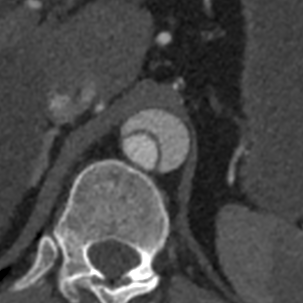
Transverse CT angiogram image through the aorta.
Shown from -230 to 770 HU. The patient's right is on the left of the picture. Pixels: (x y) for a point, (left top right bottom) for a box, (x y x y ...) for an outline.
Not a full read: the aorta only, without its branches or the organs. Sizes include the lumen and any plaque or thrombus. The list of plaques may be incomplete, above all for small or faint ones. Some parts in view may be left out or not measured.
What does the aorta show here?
Aorta outline (149 109 161 109 179 118 186 130 189 140 186 154 170 170 146 170 123 151 123 125 128 118): dissection. True lumen: (138 150), on the right posterior side. False lumen: (171 134), on the left anterior side, near 290 HU.